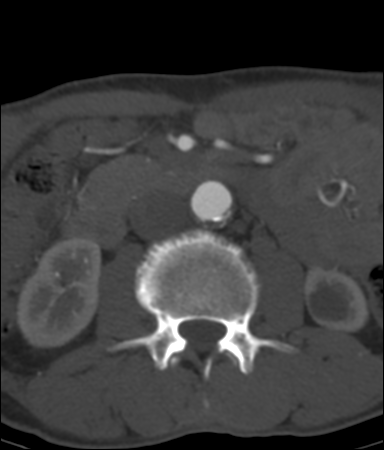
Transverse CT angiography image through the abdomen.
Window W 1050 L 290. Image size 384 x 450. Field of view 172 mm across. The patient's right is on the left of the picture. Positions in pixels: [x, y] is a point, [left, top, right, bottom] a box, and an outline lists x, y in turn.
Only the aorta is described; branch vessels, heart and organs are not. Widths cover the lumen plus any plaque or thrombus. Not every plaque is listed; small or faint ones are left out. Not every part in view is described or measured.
Aorta:
Abdominal aorta [192, 182, 228, 222]: no aneurysm, dissection or stenosis, measuring 19 by 16 mm. Lumen: about 460 HU. Calcified plaque: [216, 218], along the left posterior wall.
Summary:
No aneurysm, dissection or stenosis here. Aortic wall calcification.